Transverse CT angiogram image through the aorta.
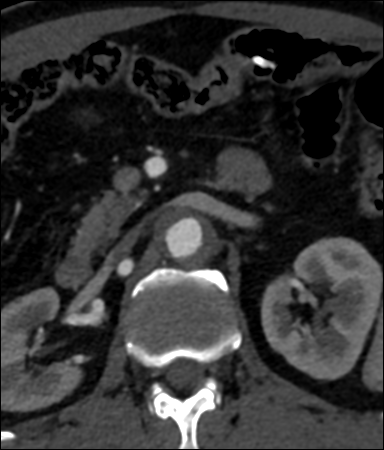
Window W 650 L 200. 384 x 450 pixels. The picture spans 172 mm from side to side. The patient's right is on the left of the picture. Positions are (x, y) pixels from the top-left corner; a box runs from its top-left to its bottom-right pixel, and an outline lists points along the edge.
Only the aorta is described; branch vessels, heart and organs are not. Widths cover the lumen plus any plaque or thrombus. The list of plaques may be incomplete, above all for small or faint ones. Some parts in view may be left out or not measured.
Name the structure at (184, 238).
Patent lumen of the aorta.
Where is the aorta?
Outline (176, 207) (200, 210) (215, 227) (215, 251) (202, 264) (180, 266) (173, 263) (158, 247) (156, 227) (159, 219) (168, 210).
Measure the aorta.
29 x 26 mm.
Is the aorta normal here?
Non-enhancing thickening of the wall that narrows the lumen.
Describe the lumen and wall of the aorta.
Patent lumen: (184, 238), 35% of the cross-section, near 320 HU. Wall thickening: (207, 241), nearly circumferential.